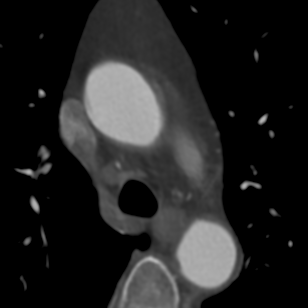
Transverse CT angiography image through the chest.
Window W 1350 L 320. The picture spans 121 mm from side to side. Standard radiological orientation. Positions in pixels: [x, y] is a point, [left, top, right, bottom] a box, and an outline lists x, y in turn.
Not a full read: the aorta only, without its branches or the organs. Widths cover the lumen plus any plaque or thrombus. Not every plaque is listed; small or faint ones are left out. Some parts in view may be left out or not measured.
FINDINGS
Ascending aorta [85, 61, 162, 145]: not aneurysmal, dissected or narrowed, about 27 mm wide, cut at a slant.
Descending thoracic aorta [177, 220, 236, 287]: no aneurysm, dissection or stenosis, about 23 mm wide, cut at a slant. Patent lumen: about 540 HU.
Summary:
No aneurysm, dissection or stenosis here.